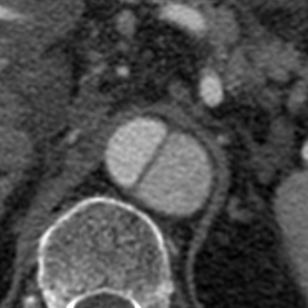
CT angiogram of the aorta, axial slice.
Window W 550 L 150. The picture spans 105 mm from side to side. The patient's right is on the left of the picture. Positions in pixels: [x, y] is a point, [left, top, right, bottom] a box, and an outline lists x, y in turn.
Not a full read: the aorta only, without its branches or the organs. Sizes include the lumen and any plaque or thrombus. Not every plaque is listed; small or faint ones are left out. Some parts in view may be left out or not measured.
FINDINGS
Aorta [105, 117, 211, 213]: dissected, with a true and a false lumen, short axis about 28 mm (oblique cut). True lumen: outline [137, 117, 161, 121, 169, 140, 157, 147, 159, 153, 146, 164, 136, 186, 123, 187, 107, 169, 105, 143, 119, 125], along the right anterior wall, about 240 HU. False lumen: outline [174, 133, 191, 137, 205, 151, 211, 167, 209, 190, 201, 204, 190, 213, 157, 211, 136, 193, 137, 184], along the left posterior wall, near 170 HU.
IMPRESSION
Dissection of the aorta.